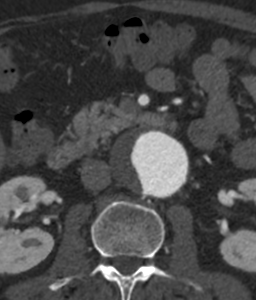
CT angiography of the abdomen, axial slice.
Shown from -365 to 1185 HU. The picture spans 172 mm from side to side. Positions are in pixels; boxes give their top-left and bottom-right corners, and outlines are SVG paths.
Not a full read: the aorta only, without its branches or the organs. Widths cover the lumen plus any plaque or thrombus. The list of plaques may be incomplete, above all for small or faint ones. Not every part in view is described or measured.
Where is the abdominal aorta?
x1=110 y1=130 x2=187 y2=197.
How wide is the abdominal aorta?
About 44 mm wide, cut at a slant.
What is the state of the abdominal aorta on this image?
Aneurysmal.
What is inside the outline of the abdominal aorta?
Patent lumen: (x=159, y=158), along the left wall, about 840 HU. Non-calcified wall material: outline M131 130L144 131L135 140L130 153V161L137 174L141 190H134L123 185L114 176L110 167L112 164L110 163V151L114 142L122 134Z, along the right wall.